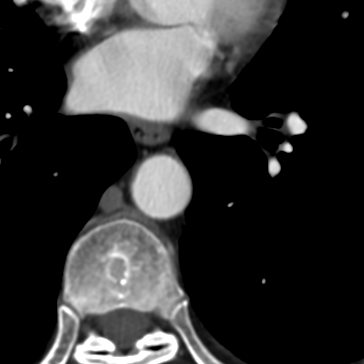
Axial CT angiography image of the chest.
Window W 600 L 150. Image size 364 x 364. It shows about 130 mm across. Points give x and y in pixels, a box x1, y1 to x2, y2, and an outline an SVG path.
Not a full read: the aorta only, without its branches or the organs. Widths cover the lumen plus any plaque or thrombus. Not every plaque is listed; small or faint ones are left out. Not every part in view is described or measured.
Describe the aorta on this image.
[{"segment": "descending aorta", "location": "x1=134 y1=157 x2=187 y2=216", "finding": "single lumen, without aneurysm or stenosis", "size": "diameter about 20 mm", "lumen": "about 320 HU"}]